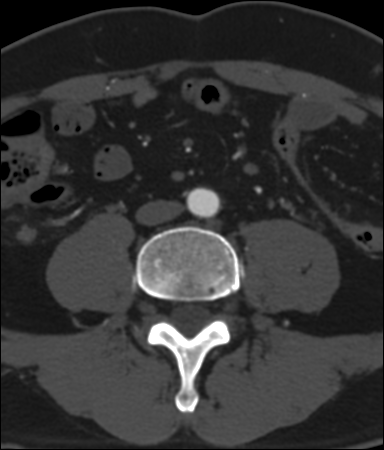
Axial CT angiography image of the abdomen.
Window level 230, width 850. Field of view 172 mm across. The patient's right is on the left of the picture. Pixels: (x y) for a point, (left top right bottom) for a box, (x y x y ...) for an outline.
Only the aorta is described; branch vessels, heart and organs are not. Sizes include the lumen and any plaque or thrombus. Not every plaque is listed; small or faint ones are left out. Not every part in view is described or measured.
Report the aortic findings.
Abdominal aorta (186 183 219 216): no aneurysm, dissection or stenosis, measuring 16 by 15 mm. Patent lumen: outline (195 189 206 189 218 198 218 207 212 215 197 215 189 209 188 196). Non-calcified wall material: (207 186), along the anterior wall, about -20 HU.